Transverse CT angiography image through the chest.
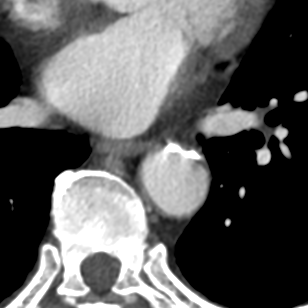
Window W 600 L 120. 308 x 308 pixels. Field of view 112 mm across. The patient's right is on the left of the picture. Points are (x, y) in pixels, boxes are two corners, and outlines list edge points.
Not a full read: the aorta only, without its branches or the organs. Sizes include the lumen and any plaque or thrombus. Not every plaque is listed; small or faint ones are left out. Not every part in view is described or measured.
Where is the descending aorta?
(144, 141)-(207, 214).
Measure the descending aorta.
Measuring 26 by 23 mm.
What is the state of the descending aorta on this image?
Not aneurysmal, dissected or narrowed.
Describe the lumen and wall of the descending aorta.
Lumen: about 280 HU. Wall calcification: (172, 148), on the anterior side; (191, 154), along the left anterior wall.